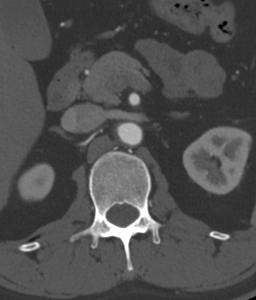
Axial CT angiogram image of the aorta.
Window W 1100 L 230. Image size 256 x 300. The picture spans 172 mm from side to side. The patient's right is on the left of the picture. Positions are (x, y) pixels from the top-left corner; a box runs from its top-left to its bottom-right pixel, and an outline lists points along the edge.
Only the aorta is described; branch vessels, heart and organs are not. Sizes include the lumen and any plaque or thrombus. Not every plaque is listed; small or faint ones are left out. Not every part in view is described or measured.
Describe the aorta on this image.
Aorta (118, 122)-(141, 144): single lumen, without aneurysm or stenosis, 17 x 15 mm. Patent lumen: about 440 HU.